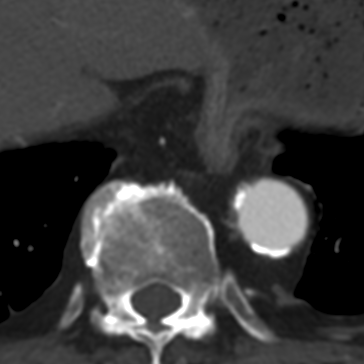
Axial CT angiography image of the aorta.
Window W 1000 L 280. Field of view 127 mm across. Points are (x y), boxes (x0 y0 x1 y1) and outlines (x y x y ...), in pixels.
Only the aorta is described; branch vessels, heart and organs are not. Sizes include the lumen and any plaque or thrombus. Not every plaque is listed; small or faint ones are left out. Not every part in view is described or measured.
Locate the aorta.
(233 181 305 257).
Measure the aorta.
Measuring 28 by 23 mm.
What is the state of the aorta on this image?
Not aneurysmal, dissected or narrowed.
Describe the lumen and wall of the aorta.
Patent lumen: near 470 HU. Calcified plaque: (241 196), on the right anterior side; (257 248), on the posterior side.